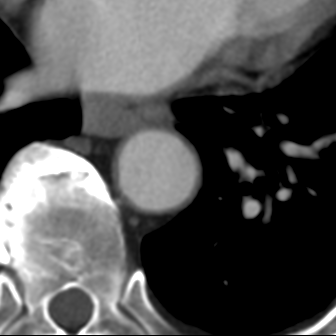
CT angiography of the chest, axial slice.
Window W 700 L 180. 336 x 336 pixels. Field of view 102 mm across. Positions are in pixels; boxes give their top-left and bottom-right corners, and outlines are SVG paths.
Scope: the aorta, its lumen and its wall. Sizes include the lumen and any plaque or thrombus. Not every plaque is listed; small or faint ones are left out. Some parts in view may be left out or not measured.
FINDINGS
Descending thoracic aorta x1=112 y1=132 x2=193 y2=207: no aneurysm, dissection or stenosis, diameter about 24 mm. Non-calcified wall material: (x=116, y=167), on the right side, near 80 HU.
Summary:
No aneurysm, dissection or stenosis here. Atherosclerosis, with non-calcified plaque or thrombus.